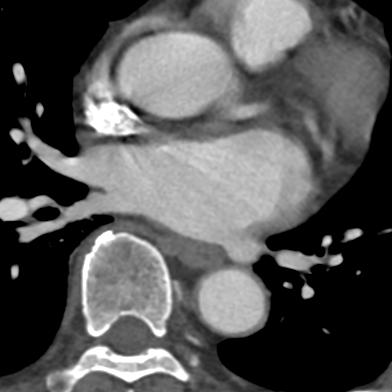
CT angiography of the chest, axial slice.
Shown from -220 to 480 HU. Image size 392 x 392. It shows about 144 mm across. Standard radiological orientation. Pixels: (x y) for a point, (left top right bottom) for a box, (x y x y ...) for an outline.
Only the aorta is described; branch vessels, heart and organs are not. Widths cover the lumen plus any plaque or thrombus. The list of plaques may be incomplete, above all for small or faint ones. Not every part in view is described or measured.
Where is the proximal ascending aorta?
(117 30 238 116).
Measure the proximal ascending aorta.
Short axis about 31 mm (oblique cut).
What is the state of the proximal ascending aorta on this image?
Single lumen, without aneurysm or stenosis.
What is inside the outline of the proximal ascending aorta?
Patent lumen: about 280 HU.
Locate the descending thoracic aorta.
(192 269 265 334).
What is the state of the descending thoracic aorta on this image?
No aneurysm, dissection or stenosis.
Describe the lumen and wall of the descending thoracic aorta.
Patent lumen: near 300 HU.
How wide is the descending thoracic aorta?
28 x 24 mm.